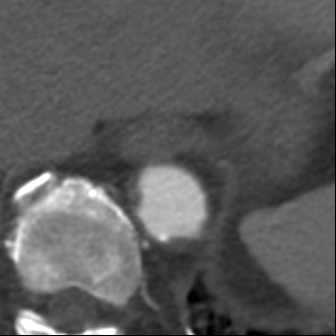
CT angiography of the aorta, axial slice.
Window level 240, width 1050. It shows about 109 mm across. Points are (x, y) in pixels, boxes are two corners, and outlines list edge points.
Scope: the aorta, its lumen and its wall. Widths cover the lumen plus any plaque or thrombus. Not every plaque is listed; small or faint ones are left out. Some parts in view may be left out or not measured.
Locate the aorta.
(129, 162)-(207, 248).
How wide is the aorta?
28 x 26 mm.
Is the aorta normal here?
Not aneurysmal, dissected or narrowed.
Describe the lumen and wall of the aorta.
Contrast-filled lumen: outline (159, 164) (178, 167) (199, 182) (205, 194) (206, 217) (196, 236) (168, 238) (160, 234) (155, 238) (138, 217) (142, 200) (138, 190) (140, 175) (146, 167). Non-calcified plaque or thrombus: (134, 198), on the right side; (178, 242), on the posterior side.